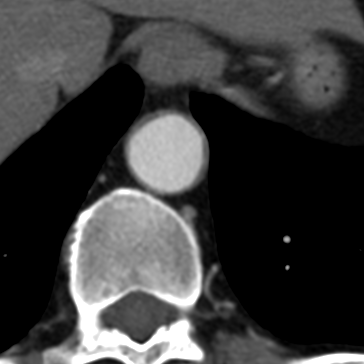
CT angiogram of the chest, axial slice.
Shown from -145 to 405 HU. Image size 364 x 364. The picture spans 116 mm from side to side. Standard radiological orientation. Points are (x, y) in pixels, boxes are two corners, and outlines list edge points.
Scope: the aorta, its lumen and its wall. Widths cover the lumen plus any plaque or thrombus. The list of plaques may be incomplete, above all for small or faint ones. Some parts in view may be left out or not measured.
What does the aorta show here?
Descending aorta outline (167, 116) (179, 116) (201, 140) (199, 167) (179, 189) (158, 189) (150, 185) (130, 161) (132, 140) (147, 125): not aneurysmal, dissected or narrowed, measuring 24 by 22 mm. Lumen: near 270 HU.